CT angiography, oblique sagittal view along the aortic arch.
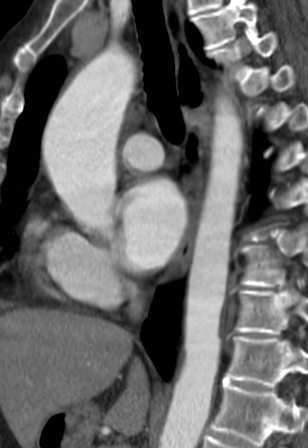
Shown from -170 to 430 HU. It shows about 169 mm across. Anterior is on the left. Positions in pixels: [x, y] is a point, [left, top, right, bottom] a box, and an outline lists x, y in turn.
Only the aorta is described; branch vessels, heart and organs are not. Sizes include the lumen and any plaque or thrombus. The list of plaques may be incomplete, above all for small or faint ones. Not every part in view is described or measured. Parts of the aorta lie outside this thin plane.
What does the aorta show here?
Ascending aorta [43, 45, 134, 201]: slightly wide (borderline), with no dissection or stenosis, up to about 39 mm wide on this picture.
Aorta from the descending thoracic part to the diaphragm outline [213, 99, 232, 106, 241, 137, 239, 208, 232, 210, 217, 326, 222, 354, 196, 445, 159, 447, 174, 395, 172, 380, 180, 353, 187, 352, 189, 280, 202, 193, 210, 185, 204, 180, 213, 167, 216, 116, 206, 114, 206, 102]: not aneurysmal, dissected or narrowed, cut off-center by this plane. Non-calcified wall material: [182, 361]; outline [213, 99, 218, 101, 216, 105, 219, 107, 219, 112, 215, 115, 208, 115, 207, 102]; [236, 204].